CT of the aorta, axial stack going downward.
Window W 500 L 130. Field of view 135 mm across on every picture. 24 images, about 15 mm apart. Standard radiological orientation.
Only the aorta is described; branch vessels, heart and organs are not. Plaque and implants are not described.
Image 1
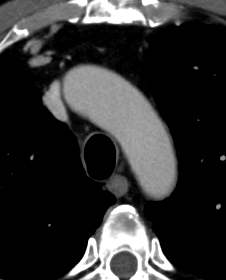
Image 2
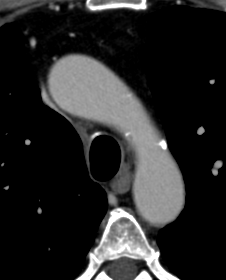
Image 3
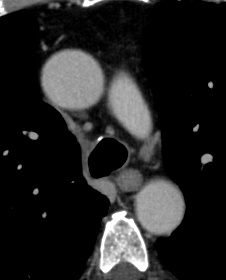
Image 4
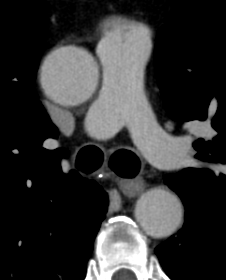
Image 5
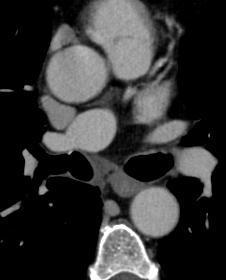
Images 1 to 5: ascending aorta, aortic arch and descending aorta.
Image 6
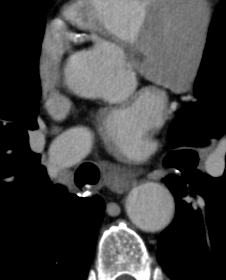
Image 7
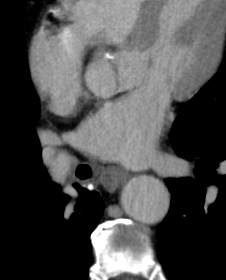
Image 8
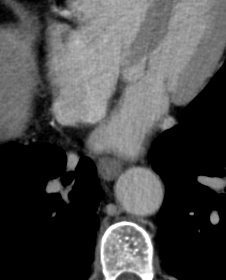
Images 6-8 pass through the proximal ascending aorta and descending aorta.
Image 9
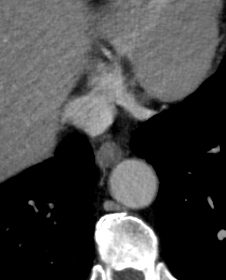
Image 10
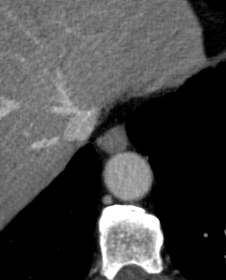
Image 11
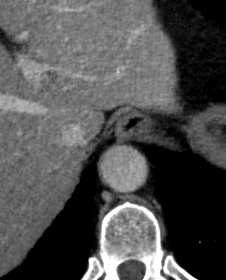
Images 9 to 11: descending aorta.
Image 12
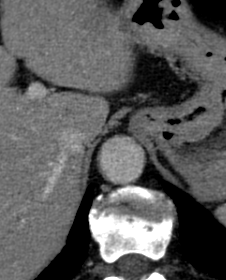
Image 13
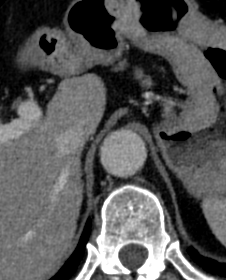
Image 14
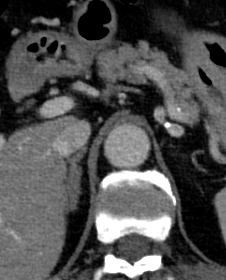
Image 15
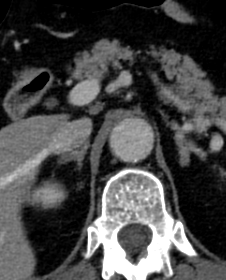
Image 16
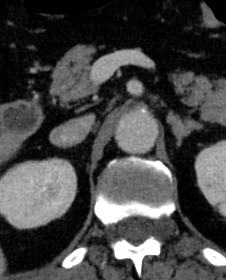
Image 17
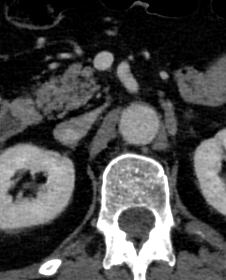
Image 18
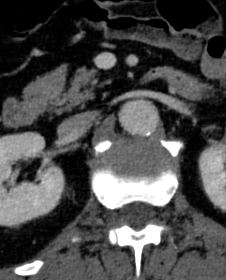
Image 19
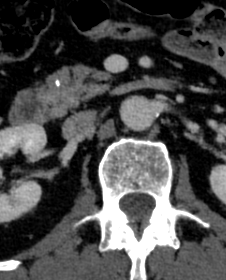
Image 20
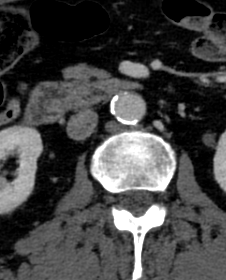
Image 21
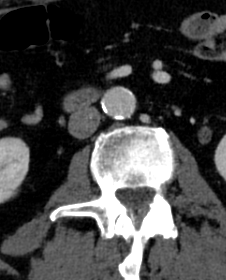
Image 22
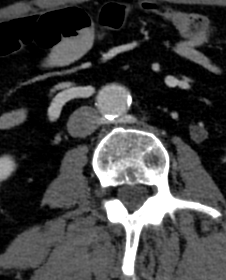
Images 19 to 22: abdominal aorta.
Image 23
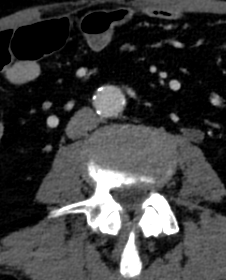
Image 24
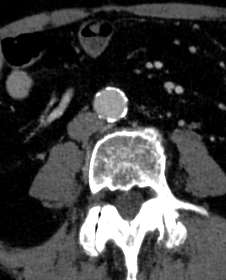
Images 23 to 24: abdominal aorta.
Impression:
Venous phase. The aortic blood measures about 180 HU. No significant aortic disease.